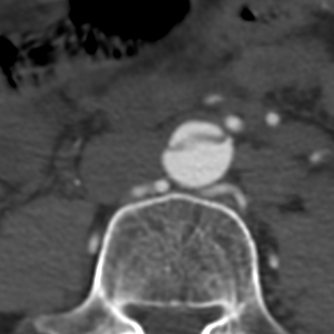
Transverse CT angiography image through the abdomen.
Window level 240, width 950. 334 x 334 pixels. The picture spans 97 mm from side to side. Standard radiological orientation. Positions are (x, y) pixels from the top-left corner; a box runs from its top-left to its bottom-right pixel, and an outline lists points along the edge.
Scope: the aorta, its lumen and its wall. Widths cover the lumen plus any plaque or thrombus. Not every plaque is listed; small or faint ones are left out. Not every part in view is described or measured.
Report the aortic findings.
Abdominal aorta (163, 123)-(231, 186): dissection, with two lumens, measuring 20 by 18 mm. True lumen: (191, 132), along the anterior wall. False lumen: outline (226, 139) (231, 141) (229, 165) (210, 184) (182, 186) (163, 164) (163, 154) (171, 148) (196, 141) (222, 143), near 500 HU.